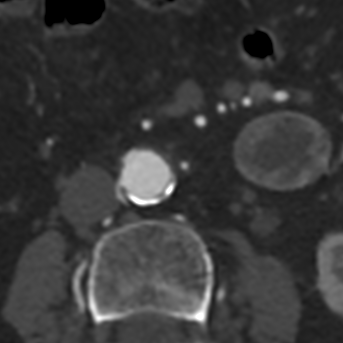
CT angiography of the abdomen, axial slice.
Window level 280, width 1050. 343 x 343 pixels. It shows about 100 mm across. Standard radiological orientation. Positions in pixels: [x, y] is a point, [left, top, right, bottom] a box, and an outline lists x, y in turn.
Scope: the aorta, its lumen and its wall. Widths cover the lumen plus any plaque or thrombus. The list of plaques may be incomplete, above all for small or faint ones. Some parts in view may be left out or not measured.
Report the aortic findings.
Abdominal aorta [120, 148, 174, 203]: no aneurysm, dissection or stenosis, diameter about 16 mm. Patent lumen: outline [135, 149, 153, 151, 169, 165, 172, 175, 160, 191, 139, 196, 120, 187, 122, 164, 129, 163], near 490 HU. Wall calcification: [138, 201], along the posterior wall.